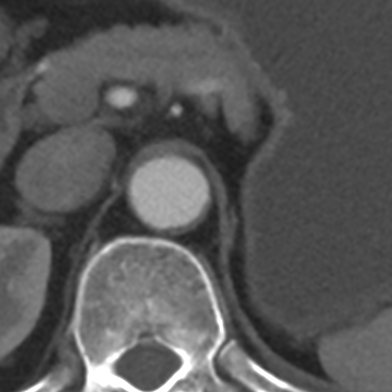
Transverse CT angiogram image through the aorta.
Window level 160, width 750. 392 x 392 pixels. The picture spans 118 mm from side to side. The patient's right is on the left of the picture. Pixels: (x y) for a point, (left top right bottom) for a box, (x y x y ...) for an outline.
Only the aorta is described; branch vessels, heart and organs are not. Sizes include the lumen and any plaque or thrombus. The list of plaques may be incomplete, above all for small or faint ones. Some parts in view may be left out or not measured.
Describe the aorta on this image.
[{"segment": "aorta", "location": "(131 162 206 225)", "finding": "single lumen, without aneurysm or stenosis", "size": "measuring 22 by 19 mm", "lumen": "near 280 HU"}]